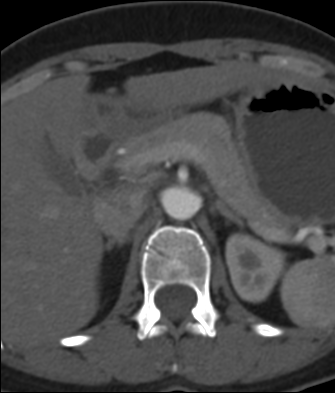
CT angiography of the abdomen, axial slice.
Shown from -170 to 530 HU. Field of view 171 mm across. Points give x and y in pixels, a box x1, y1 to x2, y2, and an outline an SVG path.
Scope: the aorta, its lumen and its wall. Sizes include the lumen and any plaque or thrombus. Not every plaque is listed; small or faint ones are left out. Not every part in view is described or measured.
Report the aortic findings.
[{"segment": "abdominal aorta", "location": "x1=162 y1=189 x2=199 y2=218", "finding": "unremarkable", "size": "short axis about 15 mm (oblique cut)", "contrast-filled lumen": "about 300 HU"}]